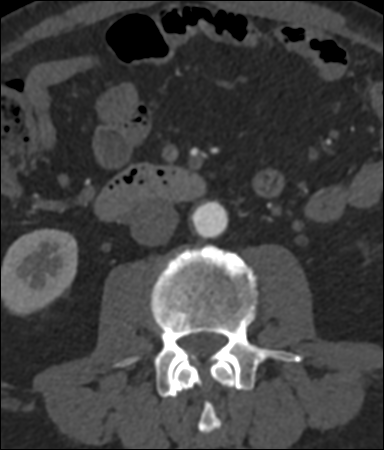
Transverse CT angiogram image through the abdomen.
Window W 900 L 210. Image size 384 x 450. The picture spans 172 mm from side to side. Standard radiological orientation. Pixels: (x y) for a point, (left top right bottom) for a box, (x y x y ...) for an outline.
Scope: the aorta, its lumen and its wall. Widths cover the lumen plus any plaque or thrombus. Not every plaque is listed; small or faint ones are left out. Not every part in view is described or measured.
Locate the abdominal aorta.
(189 201 225 236).
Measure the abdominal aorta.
17 x 16 mm.
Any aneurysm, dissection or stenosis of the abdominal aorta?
Single lumen, without aneurysm or stenosis.
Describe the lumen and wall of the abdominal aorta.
Lumen: near 380 HU.